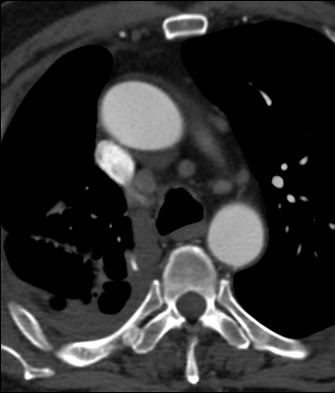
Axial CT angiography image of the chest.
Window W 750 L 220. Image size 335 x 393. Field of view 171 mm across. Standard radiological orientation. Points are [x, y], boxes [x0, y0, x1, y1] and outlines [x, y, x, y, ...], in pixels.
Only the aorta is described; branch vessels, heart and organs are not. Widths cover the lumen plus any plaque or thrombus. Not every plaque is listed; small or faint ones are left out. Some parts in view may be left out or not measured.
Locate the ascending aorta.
[102, 83, 180, 148].
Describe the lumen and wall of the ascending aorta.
Lumen: near 360 HU.
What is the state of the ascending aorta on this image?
Not aneurysmal, dissected or narrowed.
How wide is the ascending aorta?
Short axis about 32 mm (oblique cut).
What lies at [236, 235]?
Lumen of the descending aorta.
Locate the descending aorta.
[210, 206, 261, 265].
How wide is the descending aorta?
Diameter about 29 mm.
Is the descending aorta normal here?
Not aneurysmal, dissected or narrowed.
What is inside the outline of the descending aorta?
Lumen: near 350 HU.